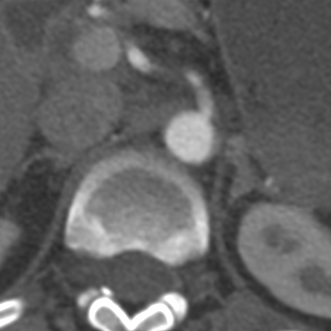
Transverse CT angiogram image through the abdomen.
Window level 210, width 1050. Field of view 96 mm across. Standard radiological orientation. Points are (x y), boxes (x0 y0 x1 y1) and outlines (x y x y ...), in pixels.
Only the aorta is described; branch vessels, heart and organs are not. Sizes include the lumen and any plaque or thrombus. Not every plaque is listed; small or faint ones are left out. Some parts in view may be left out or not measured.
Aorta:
Abdominal aorta outline (183 111 203 111 213 128 211 153 201 161 183 161 166 144 168 123): unremarkable, diameter about 15 mm. Contrast-filled lumen: near 470 HU.
Conclusion:
Normal aorta here.